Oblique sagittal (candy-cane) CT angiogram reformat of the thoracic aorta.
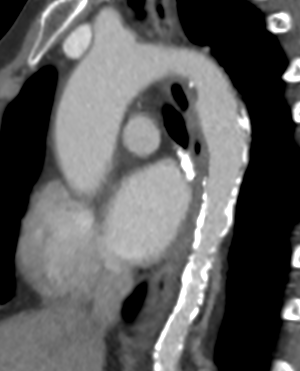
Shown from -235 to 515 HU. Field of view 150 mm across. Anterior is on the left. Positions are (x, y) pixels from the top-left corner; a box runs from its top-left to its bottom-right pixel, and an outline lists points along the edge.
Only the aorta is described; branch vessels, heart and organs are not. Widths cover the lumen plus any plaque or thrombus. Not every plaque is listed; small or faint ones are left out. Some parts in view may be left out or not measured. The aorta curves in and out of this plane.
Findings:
Aorta from the ascending part to the descending thoracic part outline (96, 27) (123, 29) (137, 44) (202, 54) (250, 119) (230, 228) (215, 247) (214, 268) (174, 370) (155, 370) (154, 354) (180, 295) (202, 177) (209, 176) (198, 90) (174, 71) (154, 78) (125, 104) (109, 163) (63, 163) (59, 106) (95, 43): mildly dilated in the descending part, greatest width here about 31 mm. Calcified plaque: (180, 346); (186, 278); (194, 313); (200, 220); (228, 212); (245, 122).
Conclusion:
Mild dilatation of the descending thoracic aorta. Atherosclerosis, with aortic wall calcification.